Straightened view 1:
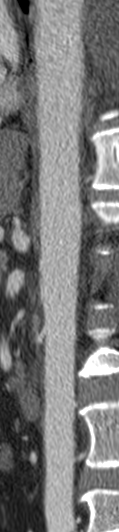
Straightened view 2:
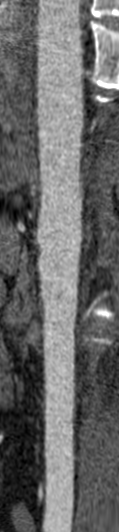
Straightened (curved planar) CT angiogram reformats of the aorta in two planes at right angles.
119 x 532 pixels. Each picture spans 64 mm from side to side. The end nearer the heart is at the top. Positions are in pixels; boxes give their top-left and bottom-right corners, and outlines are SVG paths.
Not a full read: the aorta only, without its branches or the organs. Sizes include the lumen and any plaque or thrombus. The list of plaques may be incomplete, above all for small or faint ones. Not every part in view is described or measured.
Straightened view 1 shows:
Aorta from the descending thoracic part to the abdominal part outline M36 0H83L81 19L78 21L83 74L80 79L81 108L77 132L81 223L74 304L75 405L71 430L75 459L72 464L71 499L75 526L72 531H48L45 511L46 336L39 269L42 156L37 118Z: not aneurysmal, dissected or narrowed, greatest width here about 22 mm.
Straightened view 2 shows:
Aorta from the descending thoracic part to the abdominal part outline M40 0H79L82 125L78 177L81 239L72 334L74 385L70 531L43 529L47 505L43 329L47 321L38 267L41 250L37 241L42 195L36 27Z: no aneurysm, dissection or stenosis, greatest width here about 21 mm.
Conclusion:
No aneurysm, dissection or stenosis here.